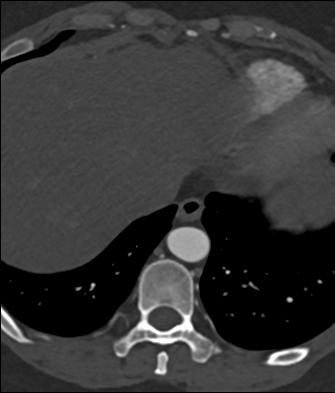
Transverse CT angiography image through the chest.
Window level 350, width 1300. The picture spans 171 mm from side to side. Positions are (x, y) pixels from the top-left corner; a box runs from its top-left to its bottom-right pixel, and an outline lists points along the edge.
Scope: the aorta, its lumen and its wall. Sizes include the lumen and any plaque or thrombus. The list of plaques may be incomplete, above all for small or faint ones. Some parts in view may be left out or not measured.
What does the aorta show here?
Descending thoracic aorta outline (180, 228) (197, 229) (206, 236) (207, 251) (202, 257) (196, 260) (185, 260) (170, 249) (169, 236): normal, 21 x 17 mm.